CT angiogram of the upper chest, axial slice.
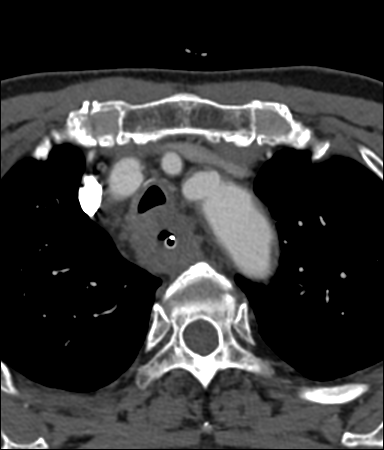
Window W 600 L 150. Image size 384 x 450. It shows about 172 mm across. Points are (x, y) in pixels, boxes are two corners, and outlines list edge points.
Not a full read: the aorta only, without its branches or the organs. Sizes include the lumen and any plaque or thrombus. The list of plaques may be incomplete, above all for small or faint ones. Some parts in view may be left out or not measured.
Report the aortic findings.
[{"segment": "aortic arch", "location": "outline (214, 182) (231, 183) (245, 191) (254, 209) (266, 222) (269, 228) (269, 242) (267, 266) (262, 273) (246, 272) (234, 260) (207, 219) (203, 209) (203, 195)", "finding": "not aneurysmal, dissected or narrowed", "size": "cut lengthwise, about 21 mm wide"}]